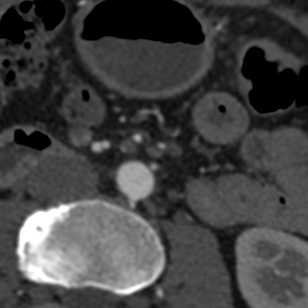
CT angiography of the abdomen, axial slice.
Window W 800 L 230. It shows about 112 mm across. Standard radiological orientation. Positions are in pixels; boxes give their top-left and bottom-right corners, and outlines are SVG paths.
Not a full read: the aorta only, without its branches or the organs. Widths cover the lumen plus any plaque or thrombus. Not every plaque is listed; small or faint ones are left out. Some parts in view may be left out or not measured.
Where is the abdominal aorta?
x1=119 y1=162 x2=151 y2=197.
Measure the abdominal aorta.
14 x 12 mm.
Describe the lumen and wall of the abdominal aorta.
Patent lumen: about 340 HU.
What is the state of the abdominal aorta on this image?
Not aneurysmal, dissected or narrowed.